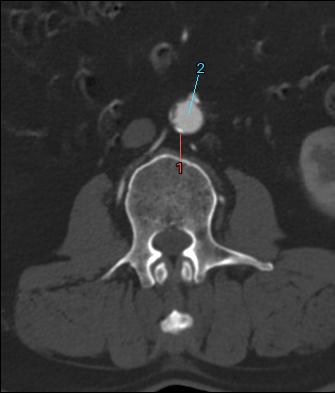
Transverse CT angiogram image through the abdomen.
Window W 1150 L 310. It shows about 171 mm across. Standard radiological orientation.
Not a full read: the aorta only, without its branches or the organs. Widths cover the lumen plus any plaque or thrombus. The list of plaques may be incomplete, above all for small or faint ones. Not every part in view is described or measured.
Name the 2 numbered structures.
1. Wall calcification in the abdominal aorta.
2. Lumen of the abdominal aorta.
No aneurysm, dissection or stenosis here. Atherosclerosis, with aortic wall calcification.